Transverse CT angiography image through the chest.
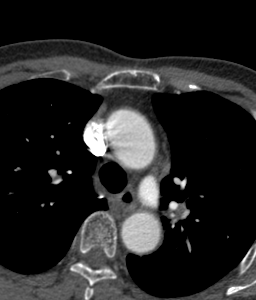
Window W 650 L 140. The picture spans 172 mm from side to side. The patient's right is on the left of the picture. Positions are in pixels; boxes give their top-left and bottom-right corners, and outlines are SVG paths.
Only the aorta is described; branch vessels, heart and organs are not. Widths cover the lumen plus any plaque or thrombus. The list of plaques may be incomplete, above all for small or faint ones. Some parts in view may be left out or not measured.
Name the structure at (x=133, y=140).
Lumen of the ascending aorta.
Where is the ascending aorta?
x1=102 y1=110 x2=154 y2=168.
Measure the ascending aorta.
Short axis about 30 mm (oblique cut).
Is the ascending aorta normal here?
No aneurysm, dissection or stenosis.
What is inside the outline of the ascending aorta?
Lumen: near 310 HU.
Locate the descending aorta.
x1=122 y1=213 x2=159 y2=252.
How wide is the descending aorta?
Measuring 27 by 26 mm.
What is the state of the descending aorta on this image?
Not aneurysmal, dissected or narrowed.
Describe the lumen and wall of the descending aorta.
Lumen: near 300 HU.